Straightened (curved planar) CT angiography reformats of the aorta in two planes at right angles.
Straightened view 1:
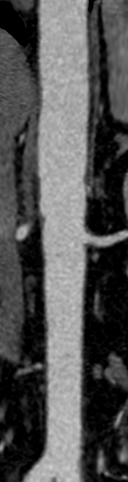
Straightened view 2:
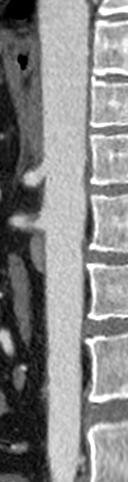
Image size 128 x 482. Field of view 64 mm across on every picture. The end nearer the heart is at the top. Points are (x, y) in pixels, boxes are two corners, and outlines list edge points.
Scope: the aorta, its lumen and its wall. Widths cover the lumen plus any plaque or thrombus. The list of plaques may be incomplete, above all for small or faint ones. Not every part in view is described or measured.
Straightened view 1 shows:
Aorta from the descending thoracic part to the abdominal part outline (41, 0) (86, 0) (88, 91) (82, 225) (89, 240) (84, 243) (80, 298) (79, 481) (57, 481) (55, 478) (43, 481) (37, 470) (37, 463) (47, 450) (49, 423) (45, 217) (40, 210) (38, 164) (43, 90) (40, 74): not aneurysmal, dissected or narrowed, up to about 24 mm wide on this picture.
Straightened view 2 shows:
Aorta from the descending thoracic part to the abdominal part outline (40, 0) (85, 0) (88, 13) (86, 159) (82, 175) (86, 211) (81, 240) (86, 251) (82, 253) (81, 271) (78, 460) (72, 481) (52, 481) (48, 446) (47, 365) (50, 350) (46, 237) (45, 231) (36, 225) (43, 208) (46, 185) (46, 179) (36, 174) (45, 156): not aneurysmal, dissected or narrowed, up to about 24 mm wide on this picture.
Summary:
No aneurysm, dissection or stenosis here.